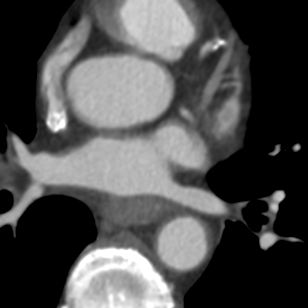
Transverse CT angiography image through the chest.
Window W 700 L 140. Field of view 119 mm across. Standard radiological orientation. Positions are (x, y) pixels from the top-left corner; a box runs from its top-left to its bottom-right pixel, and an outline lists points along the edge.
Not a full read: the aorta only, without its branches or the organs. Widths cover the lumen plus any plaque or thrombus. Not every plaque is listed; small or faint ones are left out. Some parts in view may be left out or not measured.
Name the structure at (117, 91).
Lumen of the proximal ascending aorta.
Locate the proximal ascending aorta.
Outline (121, 48) (139, 48) (145, 55) (154, 57) (170, 69) (177, 83) (174, 102) (157, 122) (149, 125) (116, 132) (89, 129) (71, 115) (65, 104) (62, 88) (64, 72) (83, 55) (116, 52).
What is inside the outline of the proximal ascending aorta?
Lumen: about 290 HU.
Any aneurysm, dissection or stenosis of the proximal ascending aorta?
Not aneurysmal, dissected or narrowed.
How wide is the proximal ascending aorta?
Short axis about 32 mm (oblique cut).
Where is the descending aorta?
Outline (178, 213) (194, 214) (208, 230) (210, 253) (195, 271) (170, 271) (157, 261) (154, 253) (157, 227) (166, 218).
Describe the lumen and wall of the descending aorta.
Lumen: near 290 HU.
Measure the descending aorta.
Measuring 24 by 22 mm.
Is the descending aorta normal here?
Single lumen, without aneurysm or stenosis.